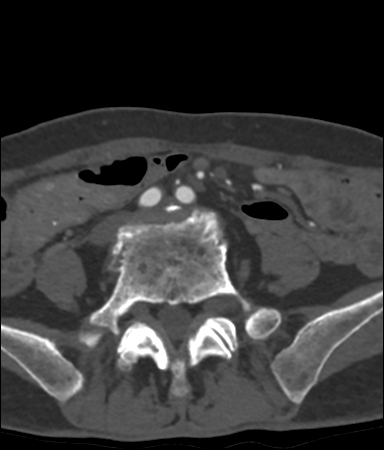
CT angiography of the lower abdomen, axial slice.
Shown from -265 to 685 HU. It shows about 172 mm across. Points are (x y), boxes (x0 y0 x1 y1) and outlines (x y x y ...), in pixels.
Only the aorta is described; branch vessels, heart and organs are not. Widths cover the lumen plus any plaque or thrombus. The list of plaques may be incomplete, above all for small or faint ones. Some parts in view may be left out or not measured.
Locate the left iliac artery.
Outline (180 188 188 188 192 192 190 201 181 201 177 197).
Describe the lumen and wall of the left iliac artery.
Contrast-filled lumen: near 440 HU.
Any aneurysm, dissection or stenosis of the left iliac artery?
Not aneurysmal, dissected or narrowed.
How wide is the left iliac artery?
About 6 mm wide, cut at a slant.